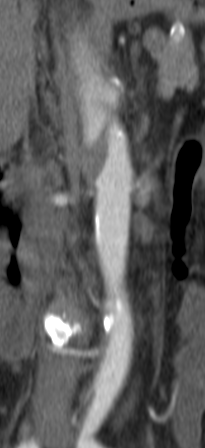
CT angiography of the abdomen, coronal view.
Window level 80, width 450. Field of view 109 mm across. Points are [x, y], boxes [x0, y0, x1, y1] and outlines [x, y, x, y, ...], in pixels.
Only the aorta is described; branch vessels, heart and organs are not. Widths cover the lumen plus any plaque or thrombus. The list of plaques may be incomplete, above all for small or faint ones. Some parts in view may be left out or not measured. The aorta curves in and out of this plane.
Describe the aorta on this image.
Aorta from the descending thoracic part to the abdominal part: [59, 25, 136, 201]
- finding: dissected, though this cut is not the best view of it
- size: cut off-center by this plane
- true lumen: [115, 180], near 190 HU
- false lumen: outline [69, 25, 92, 31, 94, 51, 106, 68, 97, 78, 107, 84, 97, 87, 115, 94, 109, 100, 102, 98, 102, 91, 98, 103, 92, 95, 86, 101, 86, 88, 79, 82, 90, 80, 73, 70, 72, 46, 63, 31]; outline [88, 104, 94, 107, 97, 115, 101, 112, 105, 116, 100, 119, 101, 121, 111, 122, 107, 147, 108, 155, 95, 186, 88, 182, 86, 172, 82, 167, 83, 155, 80, 153, 83, 149, 82, 131, 87, 127, 85, 123]
Abdominal aorta: outline [113, 199, 128, 199, 122, 273, 117, 284, 119, 296, 112, 296, 108, 280, 105, 278, 104, 266, 96, 243, 98, 238, 94, 223, 98, 202, 112, 202]
- finding: no aneurysm, dissection or stenosis
- size: greatest width here about 17 mm
- wall calcification: [97, 220]
Abdominal aorta: outline [110, 298, 121, 298, 127, 306, 129, 350, 123, 377, 115, 391, 117, 396, 111, 399, 114, 405, 106, 411, 99, 406, 91, 406, 91, 402, 111, 341, 112, 335, 104, 325]
- finding: not aneurysmal, dissected or narrowed
- size: cut off-center by this plane
- wall calcification: [106, 323]